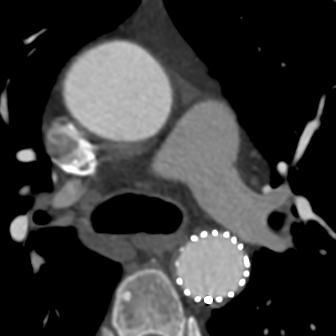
Transverse CT angiography image through the chest.
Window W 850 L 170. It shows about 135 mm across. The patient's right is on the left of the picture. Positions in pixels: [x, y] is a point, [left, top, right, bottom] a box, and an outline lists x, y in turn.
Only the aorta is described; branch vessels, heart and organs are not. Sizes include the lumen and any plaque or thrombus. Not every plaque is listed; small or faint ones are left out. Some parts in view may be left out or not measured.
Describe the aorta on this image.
Ascending aorta [64, 42, 171, 140]: mild dilatation, diameter about 41 mm.
Descending aorta [177, 233, 244, 298]: not aneurysmal, dissected or narrowed, measuring 28 by 26 mm. Bright stent struts ring the lumen.